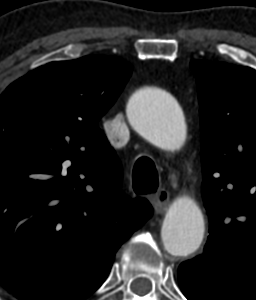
Axial CT angiogram image of the chest.
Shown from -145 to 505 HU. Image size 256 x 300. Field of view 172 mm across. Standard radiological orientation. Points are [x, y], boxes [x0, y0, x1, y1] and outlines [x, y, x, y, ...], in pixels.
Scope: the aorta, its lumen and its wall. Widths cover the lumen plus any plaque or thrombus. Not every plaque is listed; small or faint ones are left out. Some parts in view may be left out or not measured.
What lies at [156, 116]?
Lumen of the ascending aorta.
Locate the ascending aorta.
Outline [144, 88, 160, 89, 168, 93, 178, 104, 185, 125, 185, 137, 178, 148, 162, 148, 149, 141, 131, 125, 127, 116, 127, 105, 132, 95].
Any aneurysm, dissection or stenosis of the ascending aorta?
Not aneurysmal, dissected or narrowed.
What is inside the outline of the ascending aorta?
Lumen: about 320 HU.
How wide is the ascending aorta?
About 33 mm wide, cut at a slant.
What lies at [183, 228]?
Lumen of the descending aorta.
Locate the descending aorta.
Outline [179, 198, 190, 199, 200, 211, 203, 221, 201, 241, 186, 257, 170, 253, 165, 248, 162, 239, 162, 226, 167, 211].
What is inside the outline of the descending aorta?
Lumen: about 310 HU.
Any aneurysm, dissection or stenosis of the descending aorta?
Not aneurysmal, dissected or narrowed.
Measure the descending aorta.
Short axis about 28 mm (oblique cut).